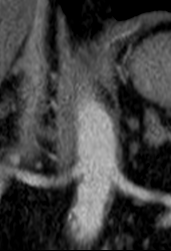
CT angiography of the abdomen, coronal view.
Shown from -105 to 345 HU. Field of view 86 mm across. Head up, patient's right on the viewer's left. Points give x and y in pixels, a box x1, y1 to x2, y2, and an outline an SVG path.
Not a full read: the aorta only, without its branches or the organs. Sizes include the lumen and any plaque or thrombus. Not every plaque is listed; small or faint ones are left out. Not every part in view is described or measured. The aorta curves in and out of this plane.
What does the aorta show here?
Abdominal aorta x1=67 y1=94 x2=122 y2=240: single lumen, without aneurysm or stenosis, only partly in this plane. Lumen: (x=97, y=150), about 190 HU. Non-calcified plaque or thrombus: (x=77, y=127); outline M87 96H98L105 107L101 108L92 98L87 100Z; outline M112 183L115 184L114 197L109 203L107 213L104 214V204Z.